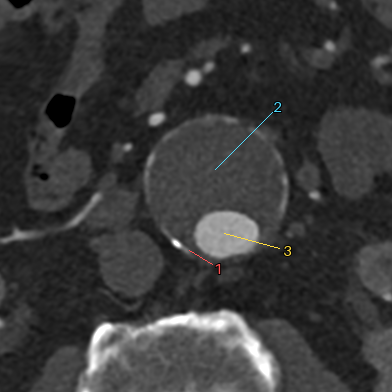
Transverse CT angiogram image through the abdomen.
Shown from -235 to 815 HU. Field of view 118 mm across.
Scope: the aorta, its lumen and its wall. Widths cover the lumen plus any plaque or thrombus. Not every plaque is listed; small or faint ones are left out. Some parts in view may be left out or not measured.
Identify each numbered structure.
1. Wall calcification in the abdominal aorta.
2. Non-calcified plaque or thrombus in the abdominal aorta.
3. Contrast-filled lumen of the abdominal aorta.
Aneurysm of the abdominal aorta. Calcified plaque and non-calcified plaque or thrombus.